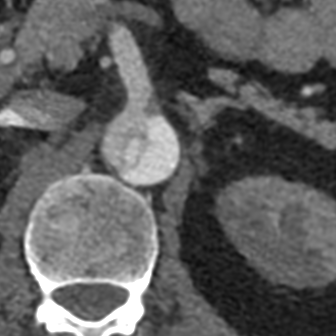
Transverse CT angiography image through the aorta.
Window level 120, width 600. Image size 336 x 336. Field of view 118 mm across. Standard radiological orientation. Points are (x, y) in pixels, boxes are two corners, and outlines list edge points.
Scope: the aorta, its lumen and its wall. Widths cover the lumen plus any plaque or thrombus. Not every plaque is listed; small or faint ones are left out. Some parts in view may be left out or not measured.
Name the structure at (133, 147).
True lumen of the aorta.
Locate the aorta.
Outline (127, 108) (139, 108) (148, 116) (160, 116) (174, 132) (177, 161) (174, 170) (158, 182) (127, 182) (106, 155) (106, 135).
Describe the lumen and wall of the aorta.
True lumen: outline (127, 108) (139, 108) (148, 120) (137, 132) (133, 132) (131, 126) (127, 132) (120, 133) (125, 139) (139, 137) (143, 141) (143, 157) (139, 164) (126, 174) (120, 174) (119, 168) (106, 155) (106, 135), on the right anterior side, near 200 HU. False lumen: (160, 153), along the left posterior wall, about 290 HU.
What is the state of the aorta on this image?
Dissection, with two lumens.
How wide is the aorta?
Measuring 28 by 24 mm.